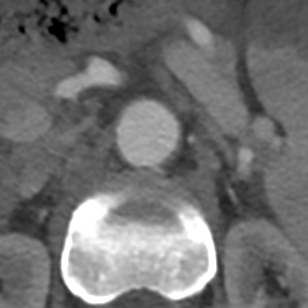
Axial CT angiogram image of the aorta.
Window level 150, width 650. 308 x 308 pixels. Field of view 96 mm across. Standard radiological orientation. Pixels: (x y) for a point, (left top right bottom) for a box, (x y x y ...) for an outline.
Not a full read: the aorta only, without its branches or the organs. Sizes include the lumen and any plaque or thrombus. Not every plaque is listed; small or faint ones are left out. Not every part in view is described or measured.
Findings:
Aorta (117 102 178 165): single lumen, without aneurysm or stenosis, about 20 mm across.
Conclusion:
No aneurysm, dissection or stenosis here.